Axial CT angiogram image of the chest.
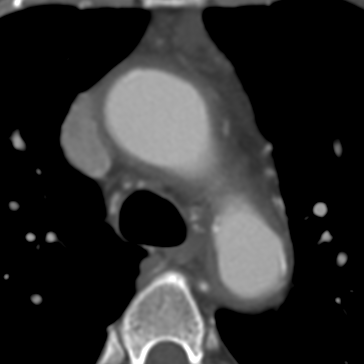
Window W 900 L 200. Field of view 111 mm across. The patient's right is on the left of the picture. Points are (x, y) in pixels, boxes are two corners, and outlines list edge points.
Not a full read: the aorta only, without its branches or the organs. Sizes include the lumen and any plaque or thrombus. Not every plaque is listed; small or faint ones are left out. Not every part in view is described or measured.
Findings:
Ascending aorta outline (134, 69) (151, 69) (179, 77) (202, 98) (210, 139) (210, 160) (203, 169) (181, 173) (146, 162) (124, 149) (110, 133) (106, 124) (108, 93): no aneurysm, dissection or stenosis, about 27 mm wide, cut at a slant.
Descending aorta outline (232, 200) (245, 203) (263, 220) (281, 241) (287, 258) (285, 280) (258, 296) (240, 296) (220, 278) (214, 225): not aneurysmal, dissected or narrowed, about 20 mm wide, cut at a slant.
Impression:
No aneurysm, dissection or stenosis here.